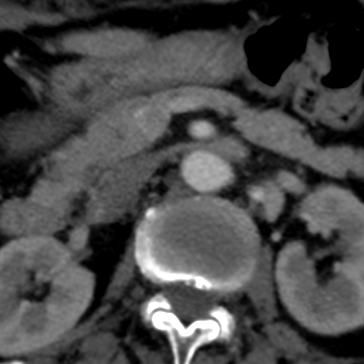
Axial CT angiography image of the abdomen.
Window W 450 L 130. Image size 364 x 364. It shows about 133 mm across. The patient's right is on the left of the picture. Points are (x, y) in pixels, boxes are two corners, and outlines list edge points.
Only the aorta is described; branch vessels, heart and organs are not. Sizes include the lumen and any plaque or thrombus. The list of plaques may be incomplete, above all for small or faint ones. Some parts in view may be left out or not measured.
Findings:
Abdominal aorta (183, 153)-(228, 188): not aneurysmal, dissected or narrowed, short axis about 13 mm (oblique cut).
Conclusion:
No aneurysm, dissection or stenosis here.